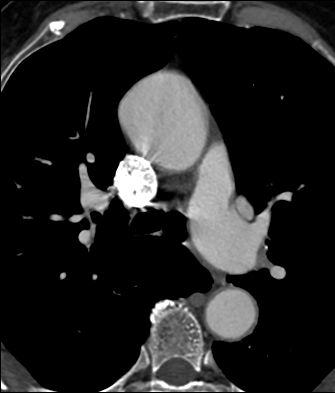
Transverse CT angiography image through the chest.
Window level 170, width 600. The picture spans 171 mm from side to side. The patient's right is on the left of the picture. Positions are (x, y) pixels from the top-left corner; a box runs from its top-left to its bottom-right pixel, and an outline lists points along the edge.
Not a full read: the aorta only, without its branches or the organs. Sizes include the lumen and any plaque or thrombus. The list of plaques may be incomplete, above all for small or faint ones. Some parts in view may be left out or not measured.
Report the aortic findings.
Ascending aorta: (121, 73)-(205, 169)
- finding: mildly dilated
- size: short axis about 41 mm (oblique cut)
Descending aorta: (200, 283)-(258, 341)
- finding: not aneurysmal, dissected or narrowed
- size: measuring 30 by 30 mm
- contrast-filled lumen: (230, 313), about 250 HU
- non-calcified wall material: (213, 293), nearly circumferential